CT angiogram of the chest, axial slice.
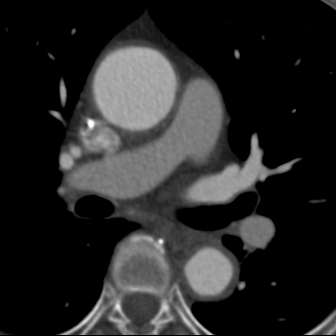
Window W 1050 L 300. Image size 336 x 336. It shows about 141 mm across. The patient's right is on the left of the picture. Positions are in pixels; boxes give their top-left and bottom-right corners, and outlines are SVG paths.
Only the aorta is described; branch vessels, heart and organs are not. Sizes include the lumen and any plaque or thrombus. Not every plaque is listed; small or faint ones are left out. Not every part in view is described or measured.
Aorta:
Ascending aorta x1=93 y1=40 x2=175 y2=130: slightly wide (borderline), with no dissection or stenosis, diameter about 36 mm. Non-calcified wall material: (x=128, y=43), on the anterior side.
Descending thoracic aorta x1=186 y1=246 x2=238 y2=298: single lumen, without aneurysm or stenosis, measuring 22 by 21 mm. Non-calcified wall material: outline M234 261L238 268L236 282L225 295L214 298L215 294L229 284Z, on the left posterior side, near 70 HU.
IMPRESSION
Borderline calibre of the ascending aorta. Atherosclerosis, with non-calcified plaque or thrombus.